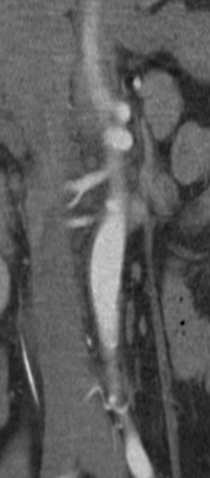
CT angiography of the abdomen, coronal view.
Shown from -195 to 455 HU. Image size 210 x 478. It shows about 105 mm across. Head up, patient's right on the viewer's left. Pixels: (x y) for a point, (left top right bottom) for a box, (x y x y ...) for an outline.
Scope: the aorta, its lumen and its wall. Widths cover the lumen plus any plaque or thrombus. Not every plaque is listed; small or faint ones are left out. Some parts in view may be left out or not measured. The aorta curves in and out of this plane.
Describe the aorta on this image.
Abdominal aorta outline (110 199 120 199 120 213 124 217 124 238 115 302 116 344 112 348 106 348 102 340 101 327 92 295 91 260 96 236 108 214 111 213 108 208): no aneurysm, dissection or stenosis, greatest width here about 15 mm.